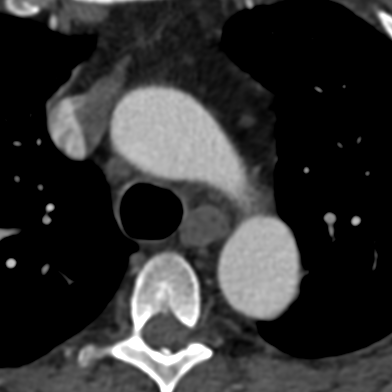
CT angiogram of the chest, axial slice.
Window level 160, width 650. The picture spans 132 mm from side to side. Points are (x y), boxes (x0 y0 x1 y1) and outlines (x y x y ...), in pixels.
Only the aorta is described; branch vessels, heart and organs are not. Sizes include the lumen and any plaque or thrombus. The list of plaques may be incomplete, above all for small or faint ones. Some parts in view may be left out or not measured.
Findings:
Ascending aorta (112 89 241 190): no aneurysm, dissection or stenosis, cut lengthwise, about 28 mm wide.
Descending aorta (220 219 297 316): normal, about 26 mm wide, cut at a slant.
IMPRESSION
No aneurysm, dissection or stenosis here.